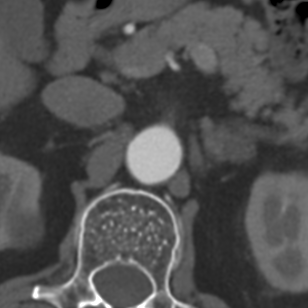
Transverse CT angiogram image through the aorta.
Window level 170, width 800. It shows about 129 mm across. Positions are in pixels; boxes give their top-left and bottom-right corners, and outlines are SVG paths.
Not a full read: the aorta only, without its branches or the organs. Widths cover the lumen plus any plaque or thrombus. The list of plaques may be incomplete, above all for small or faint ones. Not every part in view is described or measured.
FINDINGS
Aorta x1=125 y1=127 x2=182 y2=184: not aneurysmal, dissected or narrowed, about 24 mm across. Contrast-filled lumen: about 360 HU.
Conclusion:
No aneurysm, dissection or stenosis here.